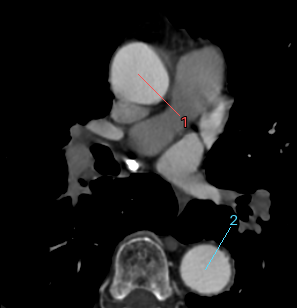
Axial CT angiography image of the chest.
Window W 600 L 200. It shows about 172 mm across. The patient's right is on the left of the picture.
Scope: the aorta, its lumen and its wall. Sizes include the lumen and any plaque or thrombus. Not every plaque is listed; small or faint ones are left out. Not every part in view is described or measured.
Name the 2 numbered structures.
1. Patent lumen of the proximal ascending aorta.
2. Patent lumen of the descending aorta.
Borderline calibre of the proximal ascending aorta.